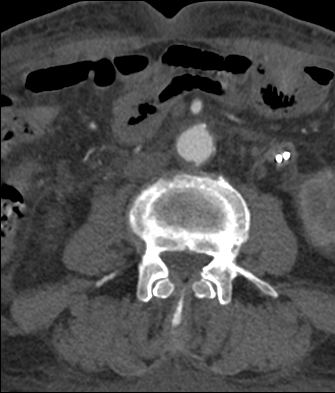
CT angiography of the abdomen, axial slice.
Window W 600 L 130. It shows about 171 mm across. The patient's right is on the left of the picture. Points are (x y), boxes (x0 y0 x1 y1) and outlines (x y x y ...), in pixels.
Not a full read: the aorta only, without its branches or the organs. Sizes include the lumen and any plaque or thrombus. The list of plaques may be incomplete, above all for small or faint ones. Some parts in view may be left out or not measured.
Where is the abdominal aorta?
(176 122 216 164).
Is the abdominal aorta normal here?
Not aneurysmal, dissected or narrowed.
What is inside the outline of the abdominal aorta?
Contrast-filled lumen: outline (195 125 203 128 202 130 207 131 213 138 213 150 199 164 182 156 177 148 177 139 182 132), about 240 HU.
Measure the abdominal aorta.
22 x 21 mm.